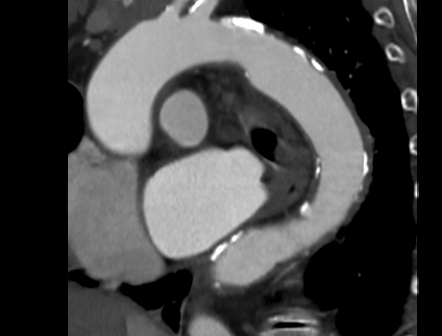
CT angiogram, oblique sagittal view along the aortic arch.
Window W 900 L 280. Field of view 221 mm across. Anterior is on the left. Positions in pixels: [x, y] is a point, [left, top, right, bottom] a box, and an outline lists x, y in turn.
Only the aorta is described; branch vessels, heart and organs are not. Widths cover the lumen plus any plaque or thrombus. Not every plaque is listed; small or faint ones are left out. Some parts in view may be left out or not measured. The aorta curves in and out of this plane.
Findings:
Aorta from the ascending part to the descending thoracic part [85, 0, 371, 287]: slightly wide in the ascending part (borderline), with no dissection or stenosis, up to about 35 mm wide on this picture. Non-calcified plaque or thrombus: outline [314, 180, 318, 182, 312, 199, 309, 201, 308, 193]; [348, 101]; outline [368, 173, 371, 180, 361, 196, 365, 176]. Wall calcification: [198, 3]; [219, 249]; [259, 27]; [304, 208]; [317, 66]; [365, 168].
Aorta [188, 313, 232, 335]: not aneurysmal, dissected or narrowed, only partly in this plane.
Impression:
Borderline calibre of the ascending aorta. Atherosclerosis, with calcified and non-calcified wall material.